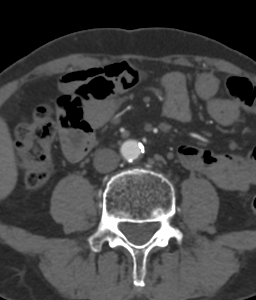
Transverse CT angiography image through the abdomen.
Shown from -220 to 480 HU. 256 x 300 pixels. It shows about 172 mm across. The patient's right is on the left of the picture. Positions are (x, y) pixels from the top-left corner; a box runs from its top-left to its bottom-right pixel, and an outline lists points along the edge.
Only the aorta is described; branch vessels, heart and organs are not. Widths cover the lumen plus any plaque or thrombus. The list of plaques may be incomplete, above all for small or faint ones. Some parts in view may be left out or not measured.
Findings:
Abdominal aorta (119, 138)-(144, 163): no aneurysm, dissection or stenosis, diameter about 17 mm. Calcified plaque: (142, 147), along the left wall.
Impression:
No aneurysm, dissection or stenosis here. Atherosclerosis, with calcified plaque.